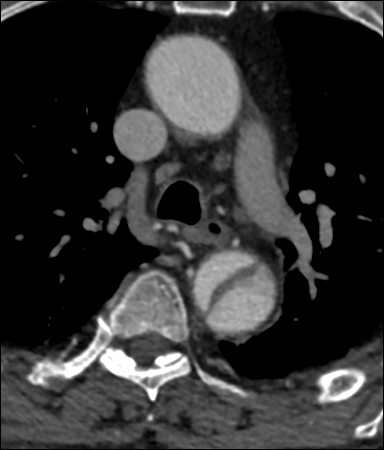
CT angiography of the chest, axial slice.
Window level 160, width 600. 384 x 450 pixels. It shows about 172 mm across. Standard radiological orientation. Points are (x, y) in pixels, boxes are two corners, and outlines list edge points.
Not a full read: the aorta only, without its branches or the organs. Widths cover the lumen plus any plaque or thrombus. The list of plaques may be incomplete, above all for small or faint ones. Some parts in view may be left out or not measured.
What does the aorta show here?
Ascending aorta: outline (183, 39) (209, 42) (218, 48) (230, 63) (236, 83) (234, 112) (230, 120) (218, 131) (194, 131) (175, 123) (164, 112) (150, 86) (150, 62) (155, 52) (165, 42)
- finding: slightly wide (borderline), with no dissection or stenosis
- size: short axis about 36 mm (oblique cut)
Descending aorta: outline (232, 251) (249, 252) (261, 258) (272, 269) (279, 288) (278, 305) (272, 317) (254, 332) (242, 335) (221, 332) (213, 327) (201, 314) (195, 297) (195, 281) (203, 265) (220, 254)
- finding: dissected, with a true and a false lumen
- size: measuring 38 by 37 mm
- true lumen: outline (228, 254) (246, 255) (251, 263) (236, 267) (233, 272) (228, 272) (218, 281) (210, 290) (206, 308) (203, 308) (195, 293) (198, 272) (205, 263) (218, 255), on the right anterior side
- false lumen: (244, 306), on the left posterior side, about 240 HU
- non-calcified plaque or thrombus: (230, 280), on the right anterior side, near 70 HU
The ascending aorta is spared here and on the rest of the scan: Stanford type B.